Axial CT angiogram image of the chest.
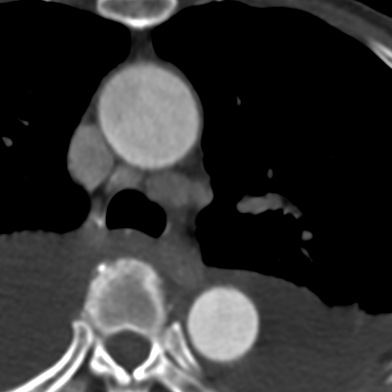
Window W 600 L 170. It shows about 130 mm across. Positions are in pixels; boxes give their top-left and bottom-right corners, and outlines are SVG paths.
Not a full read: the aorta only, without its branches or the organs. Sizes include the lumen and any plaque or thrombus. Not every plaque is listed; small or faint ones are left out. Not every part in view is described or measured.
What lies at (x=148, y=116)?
Patent lumen of the ascending aorta.
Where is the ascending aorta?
x1=98 y1=65 x2=196 y2=168.
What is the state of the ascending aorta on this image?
Single lumen, without aneurysm or stenosis.
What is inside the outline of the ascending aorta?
Patent lumen: about 250 HU.
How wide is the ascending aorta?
Diameter about 34 mm.
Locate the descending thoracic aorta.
x1=187 y1=288 x2=257 y2=360.
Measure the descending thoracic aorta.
Diameter about 24 mm.
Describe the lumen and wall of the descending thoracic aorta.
Patent lumen: near 320 HU.
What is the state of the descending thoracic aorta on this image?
No aneurysm, dissection or stenosis.